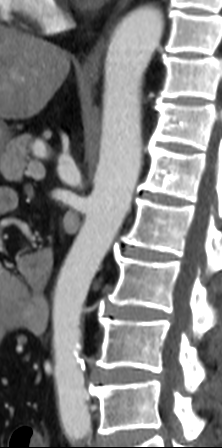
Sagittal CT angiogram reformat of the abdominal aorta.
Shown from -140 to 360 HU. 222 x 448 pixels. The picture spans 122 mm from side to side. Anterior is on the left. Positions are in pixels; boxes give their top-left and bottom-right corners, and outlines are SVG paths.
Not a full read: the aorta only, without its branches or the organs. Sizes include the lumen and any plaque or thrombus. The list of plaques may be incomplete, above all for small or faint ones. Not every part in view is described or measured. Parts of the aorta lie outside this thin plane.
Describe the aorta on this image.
Aorta from the diaphragm to the abdominal part outline M144 7L159 11L162 23L139 79L140 166L128 208L81 304L87 311L79 341L85 353L83 383L92 414L86 431L55 406L59 394L49 353L54 340L49 318L60 273L86 221L81 200L94 189L110 42L122 21Z: single lumen, without aneurysm or stenosis, greatest width here about 23 mm. Non-calcified wall material: (x=52, y=354); (x=81, y=329); (x=82, y=318). Calcified plaque: (x=83, y=366).